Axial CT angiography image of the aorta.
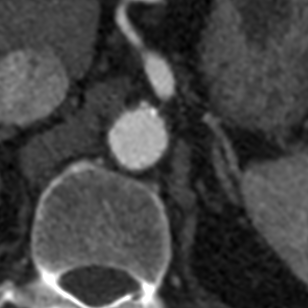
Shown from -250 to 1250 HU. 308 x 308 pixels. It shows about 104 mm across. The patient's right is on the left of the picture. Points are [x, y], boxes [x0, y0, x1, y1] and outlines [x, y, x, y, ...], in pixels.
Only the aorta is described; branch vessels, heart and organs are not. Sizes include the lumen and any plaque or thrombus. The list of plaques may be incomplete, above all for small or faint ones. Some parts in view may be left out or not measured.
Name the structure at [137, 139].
Lumen of the aorta.
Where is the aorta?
Outline [140, 105, 153, 107, 163, 119, 167, 147, 151, 165, 130, 169, 112, 153, 108, 131, 124, 111, 133, 111].
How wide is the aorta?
Diameter about 21 mm.
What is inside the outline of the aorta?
Lumen: near 760 HU.
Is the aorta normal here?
Single lumen, without aneurysm or stenosis.